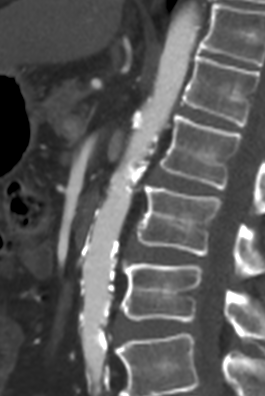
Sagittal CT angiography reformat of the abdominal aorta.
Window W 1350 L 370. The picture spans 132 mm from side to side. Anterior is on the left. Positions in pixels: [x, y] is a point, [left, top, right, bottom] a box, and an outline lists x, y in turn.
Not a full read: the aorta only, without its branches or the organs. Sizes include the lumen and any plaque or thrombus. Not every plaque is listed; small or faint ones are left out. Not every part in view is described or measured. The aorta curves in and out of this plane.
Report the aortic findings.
[{"segment": "aorta from the descending thoracic part to the abdominal part", "location": "outline [196, 0, 201, 4, 192, 11, 202, 27, 189, 53, 194, 57, 152, 153, 144, 156, 146, 167, 119, 227, 107, 348, 84, 350, 79, 279, 92, 212, 128, 150, 130, 117, 154, 93, 171, 26]", "finding": "single lumen, without aneurysm or stenosis", "size": "greatest width here about 17 mm", "patent lumen": "outline [190, 7, 198, 27, 176, 98, 148, 153, 127, 163, 122, 190, 131, 201, 109, 250, 105, 290, 112, 297, 103, 306, 99, 333, 92, 335, 101, 349, 84, 350, 83, 259, 91, 248, 91, 221, 142, 121, 140, 110, 154, 93, 171, 26]", "non-calcified wall material": "[198, 2]", "wall calcification": "[84, 251]; [103, 342]; [106, 313]; [115, 249]; [135, 176]; [136, 124]"},
{"segment": "left iliac artery", "location": "[84, 351, 109, 384]", "finding": "no aneurysm, dissection or stenosis"}]